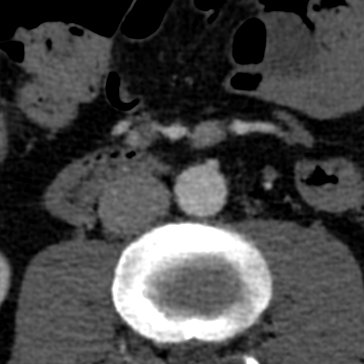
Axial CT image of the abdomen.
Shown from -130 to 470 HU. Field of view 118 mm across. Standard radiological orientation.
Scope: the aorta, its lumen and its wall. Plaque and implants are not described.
Aortic parts shown: abdominal aorta.
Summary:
This is an arterial-phase CT angiogram. Attenuation in the aorta is near 230 HU. Normal aorta.